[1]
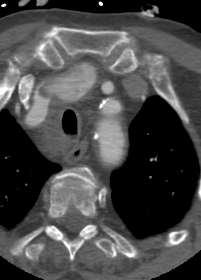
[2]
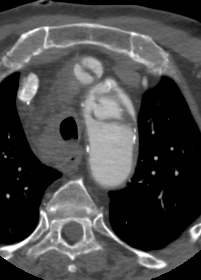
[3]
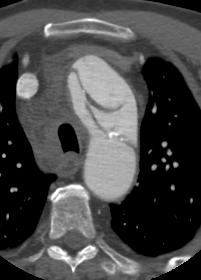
CT of the aorta, axial stack going downward.
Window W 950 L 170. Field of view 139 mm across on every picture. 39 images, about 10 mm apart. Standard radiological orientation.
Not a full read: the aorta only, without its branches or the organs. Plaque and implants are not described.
Images 1-3 pass through the aortic arch.
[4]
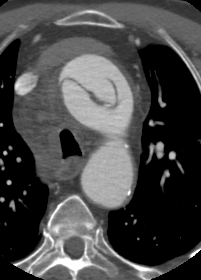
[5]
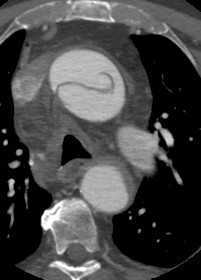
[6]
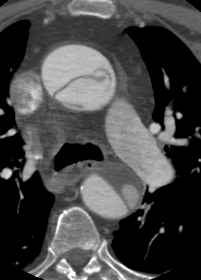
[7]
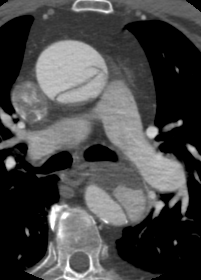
Images 4-7 pass through the ascending aorta, aortic arch and descending aorta.
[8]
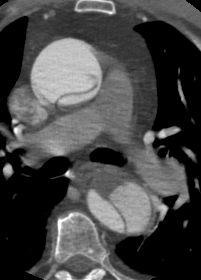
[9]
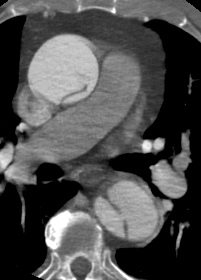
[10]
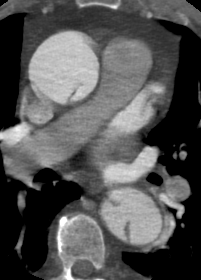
Images 8 to 10: ascending aorta and descending aorta.
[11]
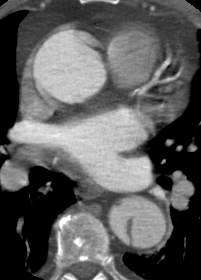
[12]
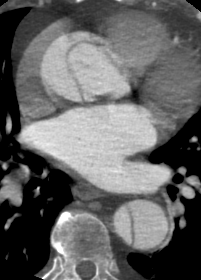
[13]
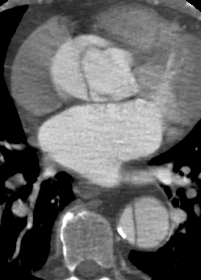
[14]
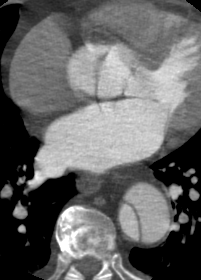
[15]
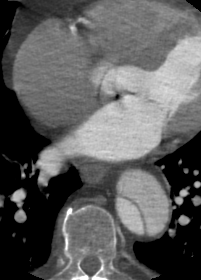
Images 11-15 pass through the ascending aorta and descending aorta.
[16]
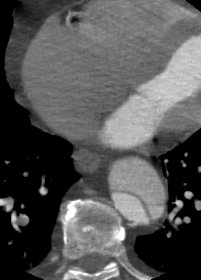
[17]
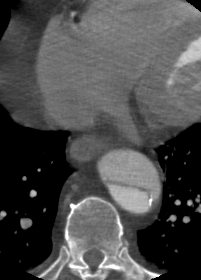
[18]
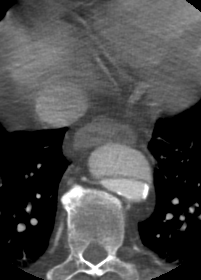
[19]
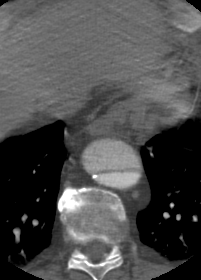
Images 16 to 19: descending aorta.
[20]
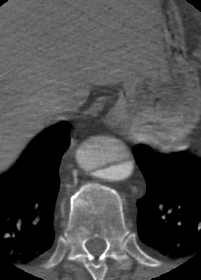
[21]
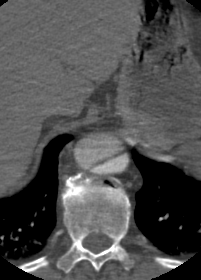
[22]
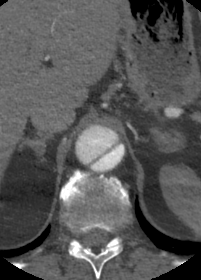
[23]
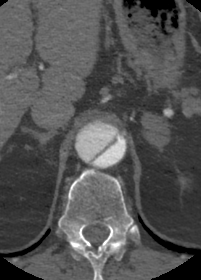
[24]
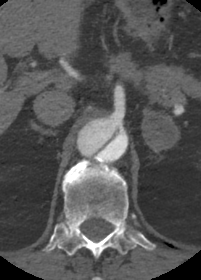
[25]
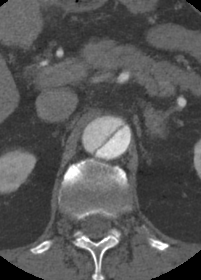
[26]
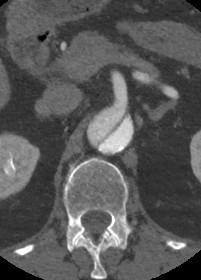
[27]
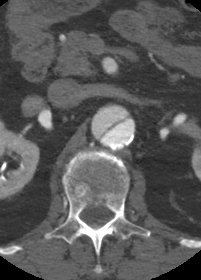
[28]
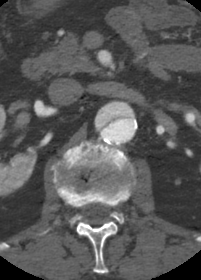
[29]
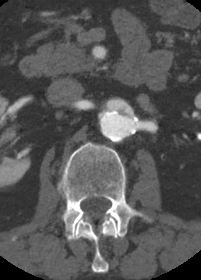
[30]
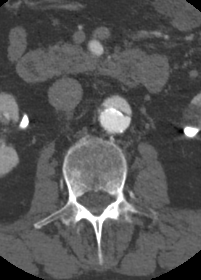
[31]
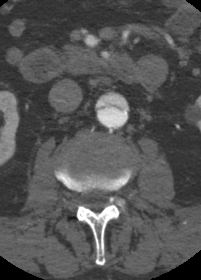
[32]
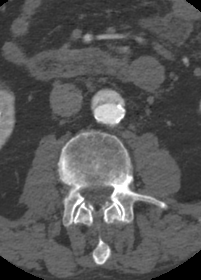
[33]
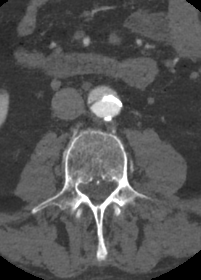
Images 30 to 33: abdominal aorta.
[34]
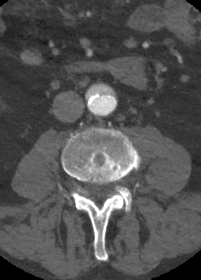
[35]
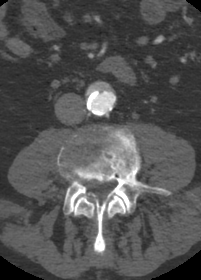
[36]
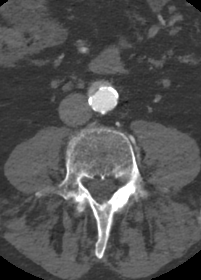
Images 34 to 36: abdominal aorta.
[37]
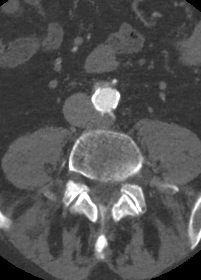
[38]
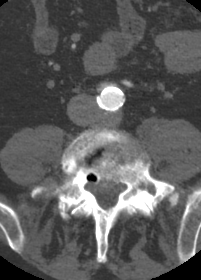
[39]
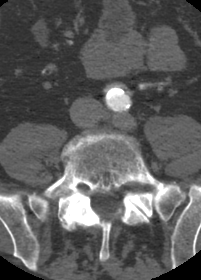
Images 37 to 39: abdominal aorta and aortic bifurcation.
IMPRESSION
Arterial phase. Taken as a whole, the scan shows an untreated aortic dissection.